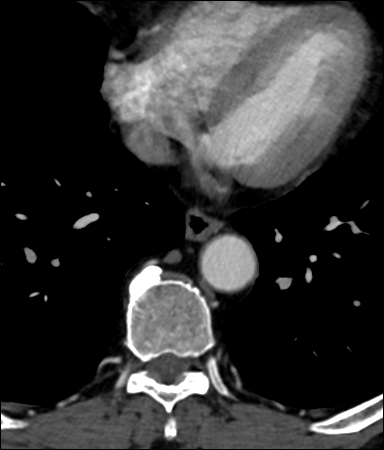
Transverse CT angiography image through the chest.
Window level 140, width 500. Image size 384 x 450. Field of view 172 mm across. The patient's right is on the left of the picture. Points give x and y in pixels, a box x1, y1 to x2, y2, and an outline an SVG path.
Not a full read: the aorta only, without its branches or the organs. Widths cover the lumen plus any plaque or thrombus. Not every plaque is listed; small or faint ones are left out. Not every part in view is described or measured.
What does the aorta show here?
[{"segment": "descending thoracic aorta", "location": "x1=203 y1=236 x2=254 y2=290", "finding": "not aneurysmal, dissected or narrowed", "size": "diameter about 24 mm"}]